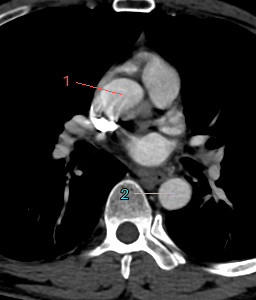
Axial CT angiogram image of the chest.
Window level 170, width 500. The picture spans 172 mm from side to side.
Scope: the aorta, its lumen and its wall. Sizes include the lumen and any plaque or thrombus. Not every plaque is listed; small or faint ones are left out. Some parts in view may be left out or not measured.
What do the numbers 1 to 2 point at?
1. Contrast-filled lumen of the ascending aorta.
2. Contrast-filled lumen of the descending thoracic aorta.
No aneurysm, dissection or stenosis here.